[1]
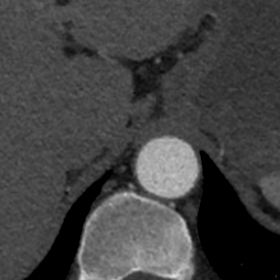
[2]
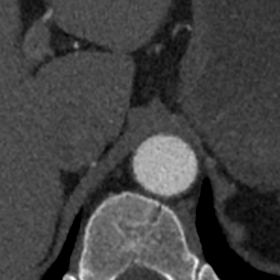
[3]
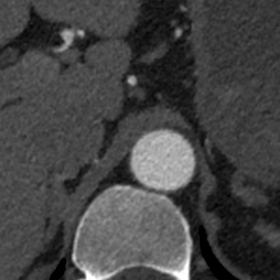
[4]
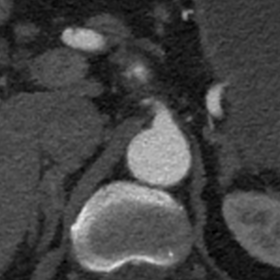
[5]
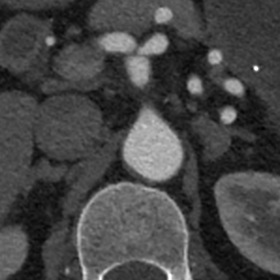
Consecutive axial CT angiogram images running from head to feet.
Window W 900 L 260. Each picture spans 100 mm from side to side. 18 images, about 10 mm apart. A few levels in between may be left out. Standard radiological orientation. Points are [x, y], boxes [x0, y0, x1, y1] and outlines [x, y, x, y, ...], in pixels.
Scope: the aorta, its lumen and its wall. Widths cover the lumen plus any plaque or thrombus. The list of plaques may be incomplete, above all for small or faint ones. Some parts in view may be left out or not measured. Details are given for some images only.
Image 3. Aorta outline [160, 130, 181, 135, 192, 148, 192, 174, 175, 189, 147, 187, 132, 170, 135, 143, 146, 133]: no aneurysm, dissection or stenosis, diameter about 22 mm.
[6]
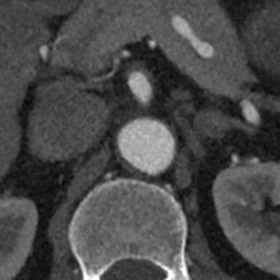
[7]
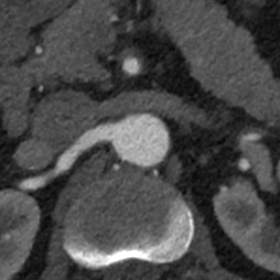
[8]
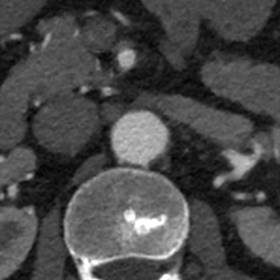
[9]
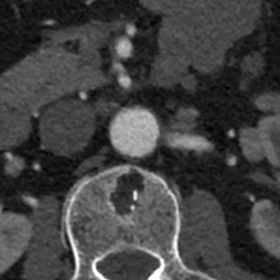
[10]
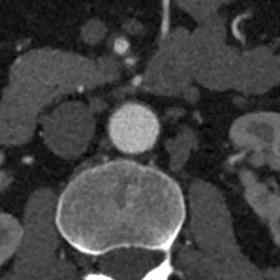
Image 7. Abdominal aorta outline [132, 115, 151, 115, 164, 126, 168, 147, 159, 162, 137, 164, 125, 161, 115, 149, 113, 128]: single lumen, without aneurysm or stenosis, measuring 21 by 18 mm.
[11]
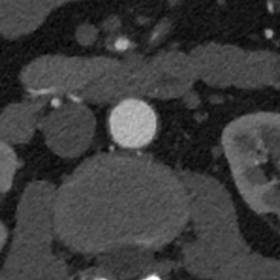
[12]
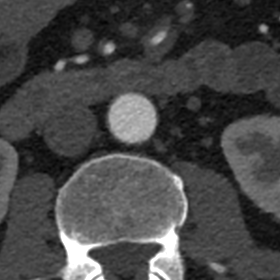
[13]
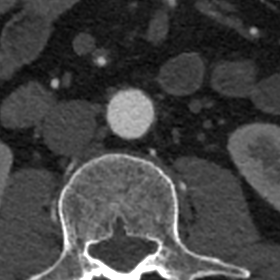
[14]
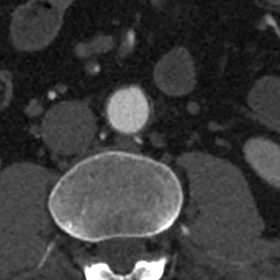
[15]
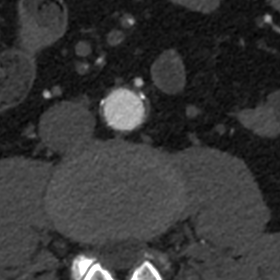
Image 14. Abdominal aorta outline [127, 88, 137, 88, 147, 102, 146, 120, 134, 132, 119, 131, 107, 117, 107, 104, 111, 98, 119, 90]: no aneurysm, dissection or stenosis, measuring 16 by 15 mm.
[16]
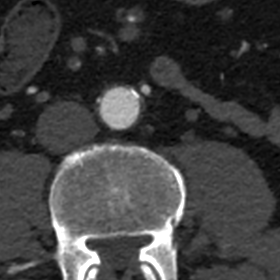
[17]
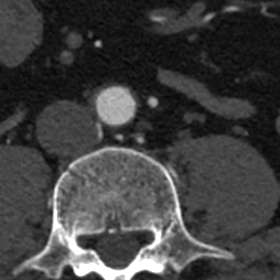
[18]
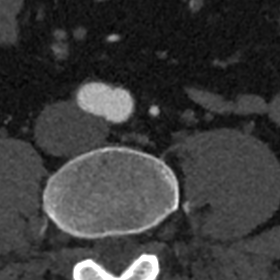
Image 18. Abdominal aorta [116, 112]: no dissection or stenosis seen.
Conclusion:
No aneurysm, dissection or stenosis on these images. Atherosclerosis, with calcified plaque.